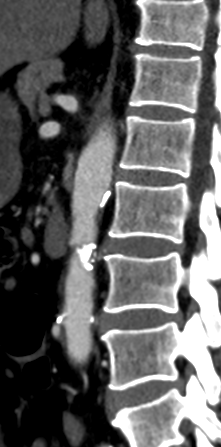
CT angiography of the abdomen, sagittal view.
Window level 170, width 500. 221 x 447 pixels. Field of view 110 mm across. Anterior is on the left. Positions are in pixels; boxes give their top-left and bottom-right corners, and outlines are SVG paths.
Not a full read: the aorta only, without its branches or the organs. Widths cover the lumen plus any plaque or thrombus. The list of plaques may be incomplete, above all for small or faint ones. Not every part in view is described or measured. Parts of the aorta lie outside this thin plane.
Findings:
Abdominal aorta outline M100 131L113 138L107 189L112 194L93 219L96 320L81 366H73L61 347L63 326L57 320L65 271L71 268L66 264L81 245L71 241L78 161Z: no aneurysm, dissection or stenosis, greatest width here about 18 mm. Lumen: outline M74 255L80 257L84 264L81 271L90 274L92 279L90 295L92 306L88 325L89 349L85 357L79 360L69 352L66 327L63 323L70 312L69 307L65 308L66 283Z; outline M100 131H107L113 138L111 173L108 187L93 215V239L82 246L71 241L75 221L73 195L76 172L81 164L79 160L85 148Z. Non-calcified wall material: outline M63 291L66 296L64 310L61 311L59 305Z; (x=65, y=344); (x=76, y=363). Wall calcification: (x=59, y=319); (x=87, y=252); (x=91, y=319); (x=107, y=194).
Conclusion:
No aneurysm, dissection or stenosis here. Atherosclerosis, with calcified plaque and non-calcified plaque or thrombus.